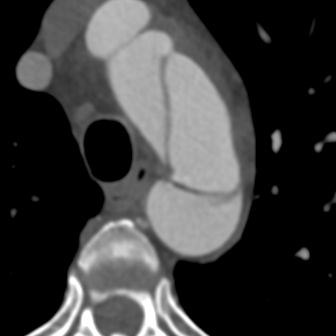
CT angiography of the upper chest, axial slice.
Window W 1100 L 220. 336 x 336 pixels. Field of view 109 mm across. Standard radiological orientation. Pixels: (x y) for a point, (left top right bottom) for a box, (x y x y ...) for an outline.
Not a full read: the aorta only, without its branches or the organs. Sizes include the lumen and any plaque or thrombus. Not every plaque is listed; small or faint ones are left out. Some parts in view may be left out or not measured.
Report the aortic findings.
Aortic arch: (106 32 240 254)
- finding: dissection, with two lumens
- size: cut lengthwise, about 28 mm wide
- true lumen: outline (166 40 172 43 176 53 190 59 203 72 226 109 232 152 238 164 238 184 230 192 205 192 177 182 173 177 169 160 169 94 163 78)
- false lumen: outline (129 34 146 45 154 56 152 85 162 85 166 111 164 144 169 149 163 155 130 119 112 87 106 55); (160 46); outline (157 183 170 183 186 193 232 201 238 210 234 229 209 252 182 254 174 250 159 237 147 212 149 193)